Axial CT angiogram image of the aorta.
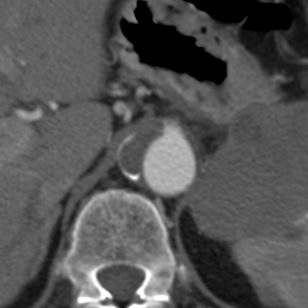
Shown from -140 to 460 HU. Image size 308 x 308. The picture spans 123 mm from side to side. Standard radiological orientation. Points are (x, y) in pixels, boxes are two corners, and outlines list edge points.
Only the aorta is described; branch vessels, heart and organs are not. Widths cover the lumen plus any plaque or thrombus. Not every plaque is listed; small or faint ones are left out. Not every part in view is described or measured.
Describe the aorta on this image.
Aorta: (119, 123)-(194, 193)
- finding: dissected segment
- size: about 26 mm wide, cut at a slant
- true lumen: outline (164, 128) (179, 132) (187, 140) (194, 156) (194, 177) (177, 193) (156, 191) (148, 184) (143, 173) (144, 156) (149, 146) (163, 134), on the left posterior side, near 270 HU
- non-calcified wall material: outline (143, 123) (162, 125) (162, 134) (148, 146) (142, 166) (135, 166) (133, 171) (128, 171) (121, 168) (119, 162) (121, 145), along the right anterior wall; (141, 180), on the right posterior side